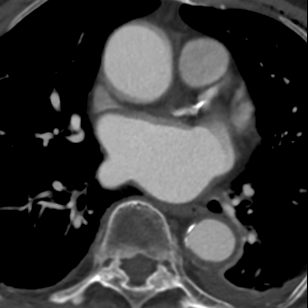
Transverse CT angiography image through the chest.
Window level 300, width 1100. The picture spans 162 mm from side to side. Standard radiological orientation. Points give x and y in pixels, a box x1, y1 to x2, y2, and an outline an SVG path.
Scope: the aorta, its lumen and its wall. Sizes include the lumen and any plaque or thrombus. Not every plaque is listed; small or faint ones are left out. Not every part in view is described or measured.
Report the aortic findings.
Ascending aorta: x1=104 y1=24 x2=171 y2=101
- finding: borderline calibre; not dissected or narrowed
- size: about 36 mm wide, cut at a slant
- contrast-filled lumen: about 480 HU
Descending thoracic aorta: x1=183 y1=214 x2=239 y2=270
- finding: single lumen, without aneurysm or stenosis
- size: 30 x 30 mm
- contrast-filled lumen: outline M204 219L218 220L225 224L233 234V250L223 260L201 259L191 250L190 234Z, near 420 HU
- non-calcified plaque or thrombus: (x=215, y=265), on the left posterior side, near 60 HU
- wall calcification: (x=190, y=228), along the right wall